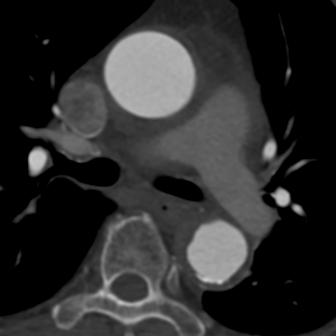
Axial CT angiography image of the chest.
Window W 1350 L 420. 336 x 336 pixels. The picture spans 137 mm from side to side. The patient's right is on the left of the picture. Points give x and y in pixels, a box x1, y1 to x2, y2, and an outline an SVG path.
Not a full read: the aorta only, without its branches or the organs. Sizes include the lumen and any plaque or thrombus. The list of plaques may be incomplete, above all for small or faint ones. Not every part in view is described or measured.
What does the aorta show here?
[{"segment": "ascending aorta", "location": "x1=104 y1=31 x2=195 y2=117", "finding": "borderline calibre; not dissected or narrowed", "size": "about 36 mm across"},
{"segment": "descending aorta", "location": "x1=174 y1=214 x2=245 y2=287", "finding": "no aneurysm, dissection or stenosis", "size": "diameter about 29 mm", "patent lumen": "(x=217, y=251)", "non-calcified plaque or thrombus": "outline M193 214L217 218L203 223L186 248V259L195 274L184 267L174 246L177 225Z, on the right anterior side, about 70 HU"}]